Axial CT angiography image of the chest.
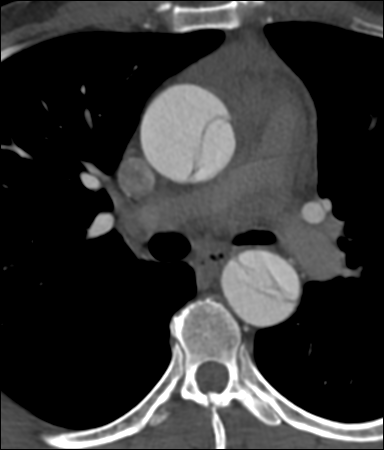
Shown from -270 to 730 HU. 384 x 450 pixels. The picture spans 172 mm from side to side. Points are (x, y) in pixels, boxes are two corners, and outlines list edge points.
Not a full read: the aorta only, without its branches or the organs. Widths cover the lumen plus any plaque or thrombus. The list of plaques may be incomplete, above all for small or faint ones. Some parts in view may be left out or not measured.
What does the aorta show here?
Ascending aorta: (141, 86)-(234, 180)
- finding: dissection
- size: measuring 44 by 41 mm
- true lumen: (215, 149), on the left posterior side
- false lumen: outline (175, 86) (200, 87) (224, 108) (224, 114) (216, 113) (205, 120) (198, 131) (198, 145) (191, 150) (193, 154) (185, 179) (161, 173) (147, 159) (141, 141) (141, 126) (150, 105) (162, 93), on the right anterior side, about 390 HU
Descending thoracic aorta: (222, 251)-(297, 324)
- finding: dissection
- size: diameter about 33 mm
- true lumen: outline (246, 251) (265, 251) (284, 260) (296, 273) (297, 296) (291, 297) (280, 293) (281, 289) (278, 286) (275, 288) (277, 293) (257, 287) (237, 264) (239, 255), along the left anterior wall
- false lumen: outline (230, 264) (239, 266) (260, 290) (285, 296) (286, 302) (293, 303) (288, 314) (271, 324) (246, 321) (225, 296) (222, 275) (225, 267), along the right posterior wall, near 380 HU
Stanford type A dissection, since it involves the ascending aorta.